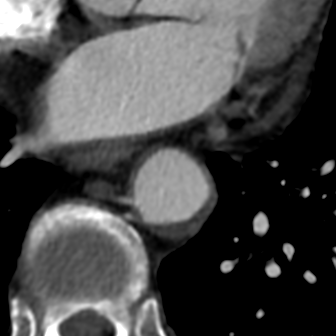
Axial CT angiogram image of the chest.
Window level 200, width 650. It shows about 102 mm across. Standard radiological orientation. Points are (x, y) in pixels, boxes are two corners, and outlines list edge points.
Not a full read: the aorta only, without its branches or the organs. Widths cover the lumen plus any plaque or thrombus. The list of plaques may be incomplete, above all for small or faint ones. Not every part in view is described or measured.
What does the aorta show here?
[{"segment": "descending aorta", "location": "outline (166, 151) (177, 151) (190, 160) (208, 182) (208, 210) (186, 232) (155, 230) (143, 221) (134, 203) (141, 169)", "finding": "no aneurysm, dissection or stenosis", "size": "about 24 mm across", "lumen": "about 280 HU", "non-calcified wall material": "outline (205, 201) (206, 214) (190, 230) (159, 232) (151, 226) (153, 222) (185, 220), on the posterior side"}]